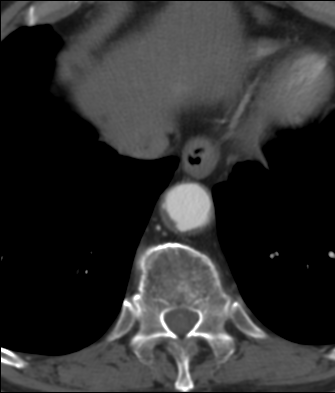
Axial CT angiogram image of the chest.
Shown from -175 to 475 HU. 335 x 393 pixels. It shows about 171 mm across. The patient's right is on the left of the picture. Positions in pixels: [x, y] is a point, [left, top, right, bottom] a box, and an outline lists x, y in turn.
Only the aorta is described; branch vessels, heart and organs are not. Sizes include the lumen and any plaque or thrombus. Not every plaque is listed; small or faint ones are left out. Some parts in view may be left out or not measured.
Findings:
Descending aorta [160, 181, 213, 233]: single lumen, without aneurysm or stenosis, about 27 mm across. Patent lumen: [179, 206]. Non-calcified plaque or thrombus: outline [162, 197, 165, 199, 163, 206, 176, 223, 178, 232, 172, 230, 162, 219, 160, 213], along the right posterior wall; [192, 230], on the posterior side.
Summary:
No aneurysm, dissection or stenosis here. Atherosclerosis, with non-calcified plaque or thrombus.